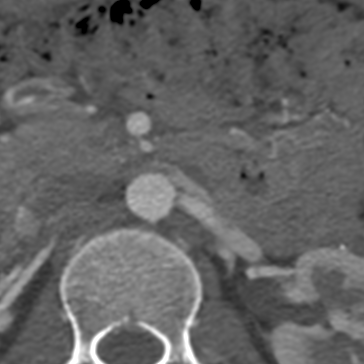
CT angiogram of the abdomen, axial slice.
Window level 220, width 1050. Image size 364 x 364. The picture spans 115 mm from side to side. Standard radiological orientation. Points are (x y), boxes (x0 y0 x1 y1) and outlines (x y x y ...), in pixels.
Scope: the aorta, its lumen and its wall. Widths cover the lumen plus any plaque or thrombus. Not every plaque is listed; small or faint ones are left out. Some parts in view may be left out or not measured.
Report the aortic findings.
Abdominal aorta (127 173 177 219): normal, about 15 mm across. Lumen: about 350 HU.